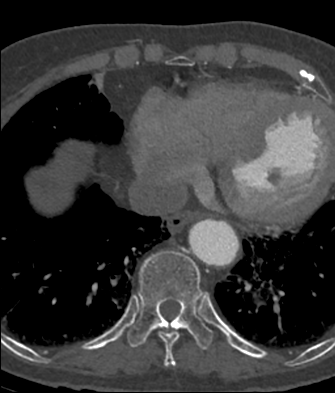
CT angiogram of the aorta, axial slice.
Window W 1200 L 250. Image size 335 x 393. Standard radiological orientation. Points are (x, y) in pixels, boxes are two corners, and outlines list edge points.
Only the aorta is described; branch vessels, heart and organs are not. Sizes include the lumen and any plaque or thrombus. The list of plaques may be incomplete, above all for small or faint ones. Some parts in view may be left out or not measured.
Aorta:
Aorta outline (208, 217) (226, 219) (240, 233) (241, 249) (237, 259) (232, 264) (222, 268) (213, 268) (198, 261) (189, 247) (189, 236) (193, 226) (198, 221): not aneurysmal, dissected or narrowed. Lumen: outline (206, 220) (223, 221) (231, 228) (236, 237) (237, 248) (235, 254) (225, 264) (209, 264) (193, 251) (190, 243) (190, 232) (194, 225), near 460 HU. Non-calcified plaque or thrombus: (237, 234), on the left side.
IMPRESSION
No aneurysm, dissection or stenosis here. Atherosclerosis, with non-calcified plaque or thrombus.